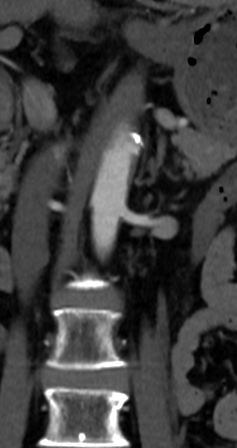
Coronal CT angiography reformat of the abdominal aorta.
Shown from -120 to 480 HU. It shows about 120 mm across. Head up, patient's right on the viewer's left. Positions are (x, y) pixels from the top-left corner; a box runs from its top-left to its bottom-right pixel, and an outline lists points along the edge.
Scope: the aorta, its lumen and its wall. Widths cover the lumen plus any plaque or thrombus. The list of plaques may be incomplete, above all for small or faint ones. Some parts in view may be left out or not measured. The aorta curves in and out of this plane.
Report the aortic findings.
Aorta from the diaphragm to the abdominal part: outline (127, 118) (137, 118) (133, 121) (138, 129) (129, 134) (139, 140) (143, 151) (131, 181) (126, 185) (123, 208) (111, 242) (100, 247) (94, 229) (98, 179) (94, 172) (104, 163) (95, 160) (105, 156) (100, 148) (106, 143) (104, 138) (111, 125) (118, 119)
- finding: single lumen, without aneurysm or stenosis
- size: only partly in this plane
- contrast-filled lumen: outline (121, 134) (129, 143) (133, 143) (135, 150) (129, 155) (123, 208) (117, 218) (111, 242) (106, 247) (100, 247) (94, 229) (96, 183) (104, 163) (105, 153) (114, 147)
- non-calcified wall material: (118, 129); (132, 165)
- wall calcification: (137, 140)